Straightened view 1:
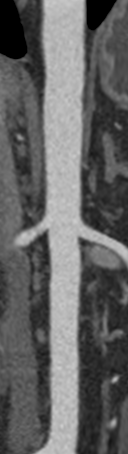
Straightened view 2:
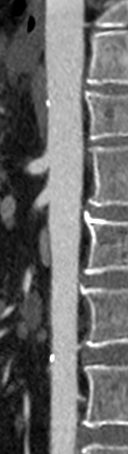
CT angiography: the aorta straightened along its center line, two perpendicular views.
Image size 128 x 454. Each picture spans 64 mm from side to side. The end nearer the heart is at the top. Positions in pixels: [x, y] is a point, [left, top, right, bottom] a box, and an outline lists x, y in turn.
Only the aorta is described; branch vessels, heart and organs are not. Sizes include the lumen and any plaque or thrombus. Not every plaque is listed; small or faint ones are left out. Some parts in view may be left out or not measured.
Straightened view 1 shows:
Aorta from the descending thoracic part to the abdominal part: [38, 0, 83, 453]
- finding: single lumen, without aneurysm or stenosis
- size: up to about 18 mm wide on this picture
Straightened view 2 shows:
Aorta from the descending thoracic part to the abdominal part: [45, 0, 82, 453]
- finding: single lumen, without aneurysm or stenosis
- size: greatest width here about 18 mm
- wall calcification: [48, 103]; [52, 357]
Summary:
No aneurysm, dissection or stenosis here. Atherosclerosis, with calcified plaque.